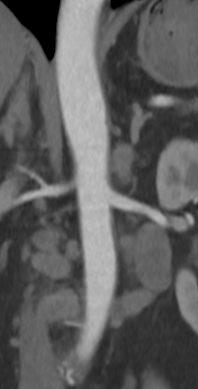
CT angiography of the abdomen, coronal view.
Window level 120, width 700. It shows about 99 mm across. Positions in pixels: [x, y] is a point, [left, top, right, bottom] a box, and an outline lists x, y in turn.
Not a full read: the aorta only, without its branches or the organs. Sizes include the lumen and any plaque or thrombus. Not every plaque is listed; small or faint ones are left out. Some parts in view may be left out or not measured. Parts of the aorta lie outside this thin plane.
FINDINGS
Aorta from the descending thoracic part to the abdominal part outline [64, 0, 102, 0, 94, 27, 93, 55, 108, 137, 105, 178, 112, 189, 113, 205, 108, 210, 116, 269, 105, 320, 86, 358, 81, 358, 78, 353, 86, 310, 83, 302, 86, 271, 75, 182, 77, 162, 64, 124, 56, 74, 58, 28]: no aneurysm, dissection or stenosis, up to about 21 mm wide on this picture.
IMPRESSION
No aneurysm, dissection or stenosis here.